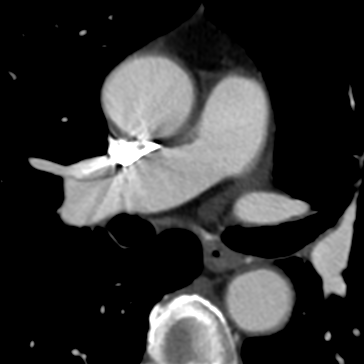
Transverse CT angiography image through the chest.
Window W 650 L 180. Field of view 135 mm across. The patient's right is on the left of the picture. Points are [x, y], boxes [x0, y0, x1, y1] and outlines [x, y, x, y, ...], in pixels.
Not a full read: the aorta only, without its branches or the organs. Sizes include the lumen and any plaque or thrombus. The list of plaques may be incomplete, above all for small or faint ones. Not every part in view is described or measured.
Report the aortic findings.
Proximal ascending aorta: [104, 56, 191, 140]
- finding: not aneurysmal, dissected or narrowed
- size: diameter about 32 mm
Descending aorta: [226, 267, 292, 333]
- finding: single lumen, without aneurysm or stenosis
- size: about 25 mm across